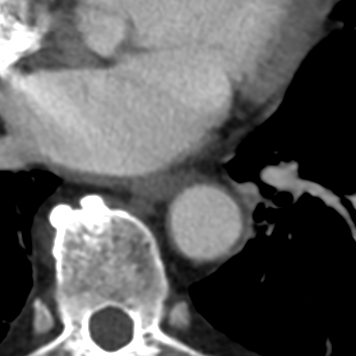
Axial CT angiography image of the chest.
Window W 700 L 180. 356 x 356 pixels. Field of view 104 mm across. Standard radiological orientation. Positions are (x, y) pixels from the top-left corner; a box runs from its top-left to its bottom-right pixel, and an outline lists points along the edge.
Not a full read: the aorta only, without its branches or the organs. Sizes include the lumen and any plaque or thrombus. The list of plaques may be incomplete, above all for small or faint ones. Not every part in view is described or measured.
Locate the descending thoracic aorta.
(171, 186)-(246, 256).
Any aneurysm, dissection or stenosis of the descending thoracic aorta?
No aneurysm, dissection or stenosis.
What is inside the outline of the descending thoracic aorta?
Lumen: near 280 HU. Non-calcified plaque or thrombus: outline (228, 189) (246, 209) (246, 233) (242, 239) (238, 238) (238, 209) (225, 194), on the left side.
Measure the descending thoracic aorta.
22 x 21 mm.